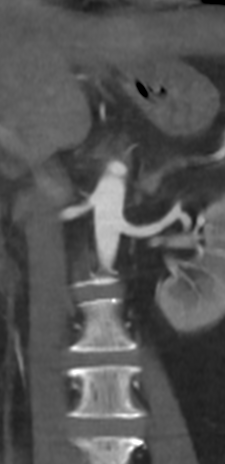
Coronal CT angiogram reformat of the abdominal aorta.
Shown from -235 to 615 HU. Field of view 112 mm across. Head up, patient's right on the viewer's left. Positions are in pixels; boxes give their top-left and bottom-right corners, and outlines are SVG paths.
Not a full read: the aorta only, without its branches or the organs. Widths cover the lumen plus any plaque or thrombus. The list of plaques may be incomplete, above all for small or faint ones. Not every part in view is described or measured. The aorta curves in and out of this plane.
Findings:
Abdominal aorta x1=89 y1=162 x2=126 y2=264: unremarkable, greatest width here about 14 mm.
Summary:
Normal aorta here.